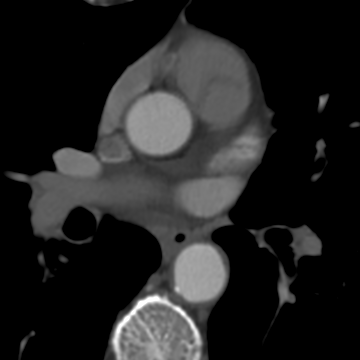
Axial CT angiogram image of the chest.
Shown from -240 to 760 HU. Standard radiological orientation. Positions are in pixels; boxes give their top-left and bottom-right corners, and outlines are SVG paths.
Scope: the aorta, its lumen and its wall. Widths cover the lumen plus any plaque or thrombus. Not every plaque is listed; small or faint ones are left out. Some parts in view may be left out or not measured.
Aorta:
Proximal ascending aorta (x=177, y=118): no dissection or stenosis seen.
Descending aorta outline M191 246H210L222 265V283L210 298L193 300L186 295H177L172 288L177 283L174 271L177 260Z: single lumen, without aneurysm or stenosis. Calcified plaque: (x=177, y=289), along the right posterior wall.
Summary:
No aneurysm, dissection or stenosis here. Aortic wall calcification.